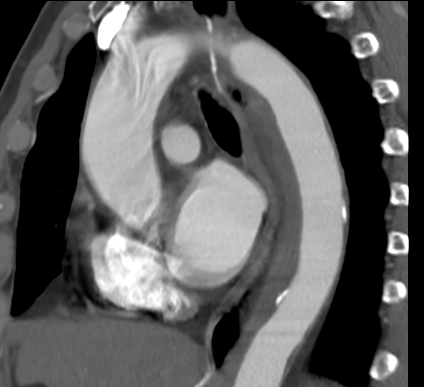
Oblique sagittal (candy-cane) CT angiography reformat of the thoracic aorta.
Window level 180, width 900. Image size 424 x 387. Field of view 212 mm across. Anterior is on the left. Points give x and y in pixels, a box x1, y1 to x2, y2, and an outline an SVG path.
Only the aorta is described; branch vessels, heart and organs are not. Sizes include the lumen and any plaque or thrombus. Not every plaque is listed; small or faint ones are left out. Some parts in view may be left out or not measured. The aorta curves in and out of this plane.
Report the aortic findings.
Aorta from the ascending part to the arch x1=81 y1=20 x2=190 y2=186: borderline calibre in the ascending part; not dissected or narrowed, up to about 35 mm wide on this picture.
Aorta from the arch to the diaphragm outline M207 28L224 43L267 45L288 63L314 97L341 179L346 216L339 265L278 386L234 382L293 271L301 195L271 105L237 76L228 57L201 44Z: not aneurysmal, dissected or narrowed, cut off-center by this plane. Non-calcified wall material: (x=290, y=276), near 30 HU. Wall calcification: (x=279, y=299); (x=344, y=213).